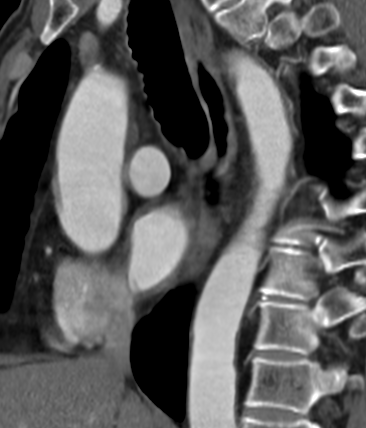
CT angiogram, oblique sagittal view along the aortic arch.
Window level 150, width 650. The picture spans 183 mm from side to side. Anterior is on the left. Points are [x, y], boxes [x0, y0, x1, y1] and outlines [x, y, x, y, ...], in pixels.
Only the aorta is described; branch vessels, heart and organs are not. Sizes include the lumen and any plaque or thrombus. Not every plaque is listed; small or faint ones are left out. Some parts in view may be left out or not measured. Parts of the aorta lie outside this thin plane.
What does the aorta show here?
Ascending aorta outline [96, 62, 99, 62, 106, 72, 125, 83, 128, 125, 123, 146, 121, 183, 125, 205, 121, 213, 117, 236, 107, 249, 90, 254, 75, 244, 63, 229, 57, 211, 57, 197, 53, 183, 58, 178, 56, 150, 63, 119, 80, 81]: not aneurysmal, dissected or narrowed, up to about 34 mm wide on this picture.
Descending aorta outline [233, 53, 254, 60, 280, 88, 289, 108, 286, 121, 291, 146, 284, 184, 266, 221, 269, 228, 260, 233, 258, 266, 235, 335, 234, 427, 191, 427, 196, 308, 216, 262, 245, 228, 259, 191, 246, 117, 227, 73, 230, 70, 225, 69, 233, 65]: not aneurysmal, dissected or narrowed, greatest width here about 22 mm. Non-calcified wall material: [233, 78], near 70 HU.